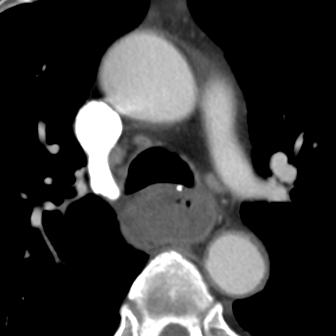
Axial CT angiogram image of the chest.
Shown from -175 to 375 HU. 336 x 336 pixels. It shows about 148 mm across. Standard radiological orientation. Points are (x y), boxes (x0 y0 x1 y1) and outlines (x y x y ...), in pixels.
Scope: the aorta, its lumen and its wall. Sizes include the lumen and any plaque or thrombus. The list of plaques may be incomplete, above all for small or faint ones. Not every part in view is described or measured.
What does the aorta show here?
[{"segment": "ascending aorta", "location": "outline (137 32 151 32 163 38 189 67 195 85 195 101 193 107 182 118 173 121 133 118 121 113 106 98 102 83 105 59 116 44 131 33)", "finding": "borderline in width, below aneurysm size; no dissection or stenosis", "size": "about 37 mm wide, cut at a slant"},
{"segment": "descending aorta", "location": "outline (225 233 245 234 257 242 265 253 263 276 246 293 231 294 217 288 205 268 208 248)", "finding": "not aneurysmal, dissected or narrowed", "size": "about 27 mm across", "contrast-filled lumen": "about 220 HU"}]